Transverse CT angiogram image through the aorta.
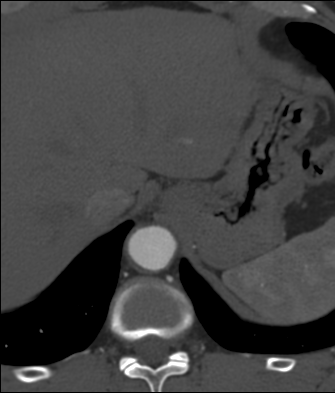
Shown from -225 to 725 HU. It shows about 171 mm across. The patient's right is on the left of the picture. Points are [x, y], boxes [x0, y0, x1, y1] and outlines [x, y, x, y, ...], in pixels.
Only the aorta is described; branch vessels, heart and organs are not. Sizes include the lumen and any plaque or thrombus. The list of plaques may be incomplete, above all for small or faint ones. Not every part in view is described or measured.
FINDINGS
Aorta outline [147, 227, 164, 228, 175, 240, 175, 250, 171, 258, 159, 269, 147, 269, 139, 265, 128, 253, 128, 241, 131, 236, 138, 229]: no aneurysm, dissection or stenosis, diameter about 23 mm.
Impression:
No aneurysm, dissection or stenosis here.